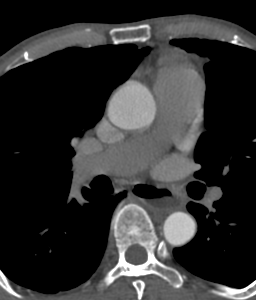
Transverse CT angiogram image through the chest.
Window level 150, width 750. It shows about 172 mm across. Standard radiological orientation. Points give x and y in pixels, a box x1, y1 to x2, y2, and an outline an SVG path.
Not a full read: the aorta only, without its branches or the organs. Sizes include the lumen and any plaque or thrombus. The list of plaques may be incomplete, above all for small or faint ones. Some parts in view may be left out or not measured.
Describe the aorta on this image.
[{"segment": "proximal ascending aorta", "location": "x1=109 y1=84 x2=154 y2=128", "finding": "single lumen, without aneurysm or stenosis", "size": "diameter about 31 mm", "patent lumen": "near 260 HU"},
{"segment": "descending aorta", "location": "x1=164 y1=212 x2=194 y2=244", "finding": "single lumen, without aneurysm or stenosis", "size": "22 x 20 mm"}]